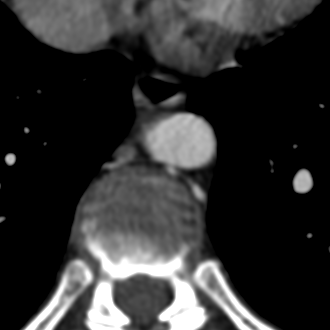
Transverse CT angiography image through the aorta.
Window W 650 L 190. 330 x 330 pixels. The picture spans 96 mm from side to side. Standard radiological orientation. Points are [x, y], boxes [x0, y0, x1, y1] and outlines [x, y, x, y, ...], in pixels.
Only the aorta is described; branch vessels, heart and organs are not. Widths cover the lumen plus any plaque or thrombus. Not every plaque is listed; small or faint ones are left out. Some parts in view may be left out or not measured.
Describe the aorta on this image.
Aorta [149, 115, 212, 165]: unremarkable, short axis about 15 mm (oblique cut).